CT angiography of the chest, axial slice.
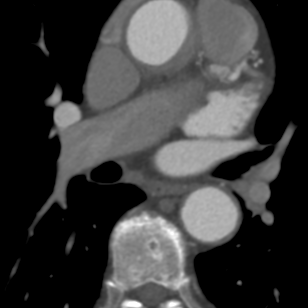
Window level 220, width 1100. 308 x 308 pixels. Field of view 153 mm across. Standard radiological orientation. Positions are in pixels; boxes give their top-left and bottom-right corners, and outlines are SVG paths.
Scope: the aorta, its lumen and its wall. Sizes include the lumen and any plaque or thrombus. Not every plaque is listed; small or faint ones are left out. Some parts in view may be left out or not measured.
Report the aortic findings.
[{"segment": "ascending aorta", "location": "x1=127 y1=0 x2=197 y2=69", "finding": "borderline in width, below aneurysm size; no dissection or stenosis", "size": "partly outside the picture", "lumen": "outline M154 0L177 2L188 16L185 38L176 52L159 65H151L136 58L127 43L129 20L141 6Z, near 440 HU", "non-calcified wall material": "(x=182, y=56), along the left posterior wall, about 110 HU"},
{"segment": "descending thoracic aorta", "location": "x1=181 y1=185 x2=238 y2=242", "finding": "no aneurysm, dissection or stenosis", "size": "diameter about 29 mm"}]